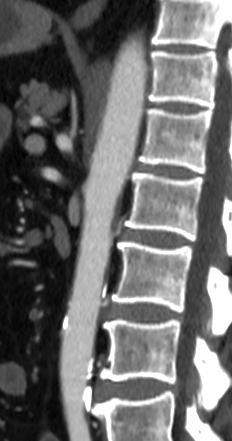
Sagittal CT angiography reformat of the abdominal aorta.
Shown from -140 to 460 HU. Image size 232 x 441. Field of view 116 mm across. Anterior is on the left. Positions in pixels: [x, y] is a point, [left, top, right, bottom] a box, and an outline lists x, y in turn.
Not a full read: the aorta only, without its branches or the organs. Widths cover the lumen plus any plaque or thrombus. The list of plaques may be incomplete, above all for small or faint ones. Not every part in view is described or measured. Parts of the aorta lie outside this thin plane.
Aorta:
Aorta from the diaphragm to the abdominal part outline [130, 45, 138, 45, 142, 52, 141, 113, 131, 160, 114, 200, 118, 205, 109, 240, 113, 244, 107, 293, 98, 316, 91, 375, 85, 382, 91, 394, 89, 410, 82, 415, 83, 423, 70, 423, 62, 369, 57, 367, 63, 316, 82, 241, 86, 184, 117, 64]: not aneurysmal, dissected or narrowed, greatest width here about 18 mm. Non-calcified plaque or thrombus: [59, 358]; outline [108, 256, 111, 257, 111, 262, 107, 267, 107, 280, 104, 282, 103, 274]; outline [114, 206, 117, 207, 117, 214, 114, 230, 111, 232, 110, 222]. Calcified plaque: [65, 323]; [88, 392]; [90, 368]; [104, 293].
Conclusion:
No aneurysm, dissection or stenosis here. Atherosclerosis, with calcified plaque and non-calcified plaque or thrombus.